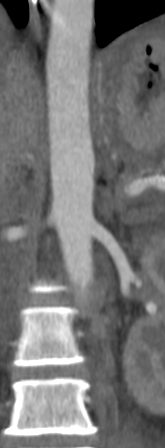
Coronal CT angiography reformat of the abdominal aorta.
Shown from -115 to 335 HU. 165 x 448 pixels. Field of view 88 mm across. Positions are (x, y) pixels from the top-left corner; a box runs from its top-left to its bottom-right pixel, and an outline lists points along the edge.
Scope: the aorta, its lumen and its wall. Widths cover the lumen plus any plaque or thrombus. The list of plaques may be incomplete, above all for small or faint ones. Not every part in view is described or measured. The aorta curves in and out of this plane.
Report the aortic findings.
[{"segment": "aorta from the descending thoracic part to the abdominal part", "location": "outline (55, 0) (92, 0) (90, 3) (93, 5) (90, 8) (93, 29) (88, 34) (85, 95) (93, 155) (90, 209) (94, 231) (89, 238) (91, 278) (85, 286) (70, 279) (52, 207) (54, 181) (50, 160) (47, 66)", "finding": "single lumen, without aneurysm or stenosis", "size": "up to about 23 mm wide on this picture"}]